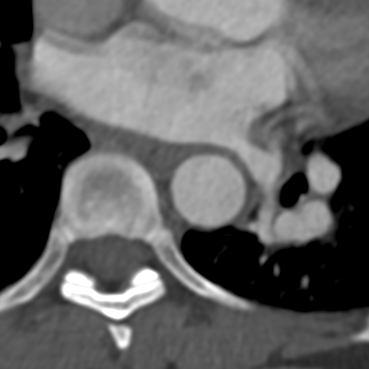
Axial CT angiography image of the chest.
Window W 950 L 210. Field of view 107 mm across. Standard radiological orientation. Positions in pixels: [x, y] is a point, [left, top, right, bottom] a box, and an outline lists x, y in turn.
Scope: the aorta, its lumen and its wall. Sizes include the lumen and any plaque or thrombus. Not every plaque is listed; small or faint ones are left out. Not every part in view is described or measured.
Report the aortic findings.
Descending aorta: outline [194, 155, 221, 155, 242, 176, 242, 205, 230, 219, 216, 226, 189, 221, 174, 204, 174, 173]
- finding: unremarkable
- size: diameter about 21 mm
- lumen: near 340 HU